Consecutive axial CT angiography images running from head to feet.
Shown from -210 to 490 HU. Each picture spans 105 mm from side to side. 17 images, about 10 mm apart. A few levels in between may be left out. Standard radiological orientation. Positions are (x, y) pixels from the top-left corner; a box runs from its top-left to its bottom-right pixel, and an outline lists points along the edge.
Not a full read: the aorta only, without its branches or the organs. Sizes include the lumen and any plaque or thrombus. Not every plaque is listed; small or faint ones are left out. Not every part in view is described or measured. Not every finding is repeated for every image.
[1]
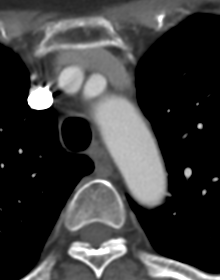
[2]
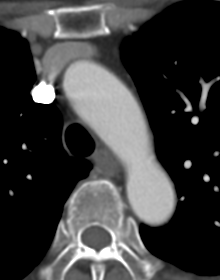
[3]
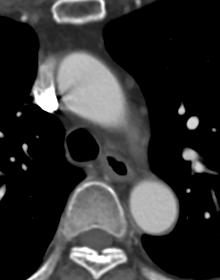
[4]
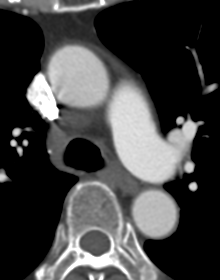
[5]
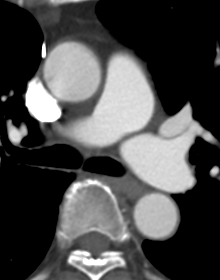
Image 2. Aortic arch outline (87, 65) (95, 65) (114, 77) (129, 92) (138, 108) (140, 119) (145, 126) (146, 146) (152, 153) (152, 163) (163, 174) (171, 191) (170, 211) (159, 221) (146, 221) (133, 208) (129, 198) (129, 167) (126, 161) (81, 114) (74, 99) (68, 94) (67, 84): not aneurysmal, dissected or narrowed, cut lengthwise, about 23 mm wide.
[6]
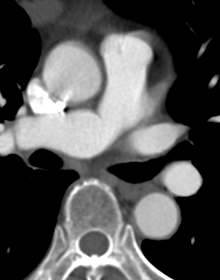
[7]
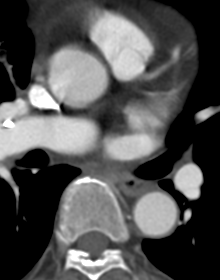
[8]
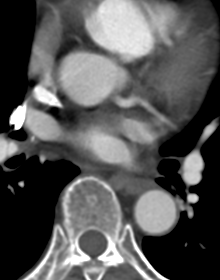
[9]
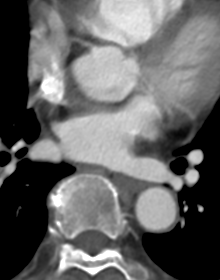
Image 8. Descending thoracic aorta outline (149, 192) (159, 192) (171, 200) (174, 215) (167, 228) (148, 230) (137, 220) (137, 205): no aneurysm, dissection or stenosis, 19 x 18 mm.
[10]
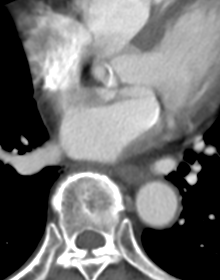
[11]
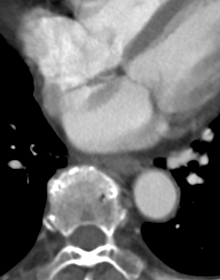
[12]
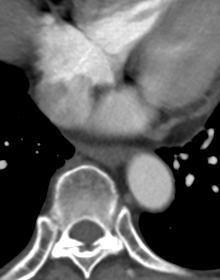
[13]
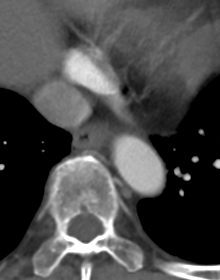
Image 11. Descending thoracic aorta outline (149, 172) (162, 174) (173, 187) (174, 201) (170, 209) (160, 216) (146, 214) (136, 201) (137, 184) (140, 178): not aneurysmal, dissected or narrowed, measuring 22 by 18 mm.
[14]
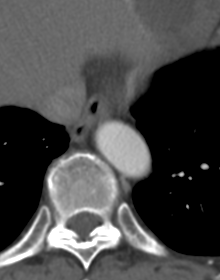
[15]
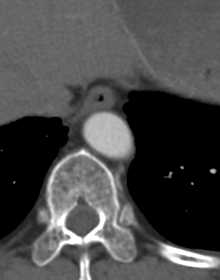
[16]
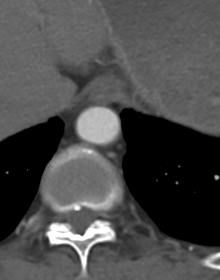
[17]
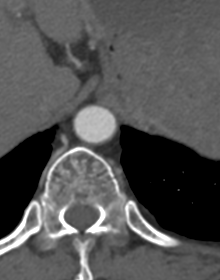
Image 17. Aorta outline (91, 108) (106, 110) (114, 119) (112, 131) (105, 138) (88, 140) (77, 131) (78, 115) (83, 110): no aneurysm, dissection or stenosis, 18 x 16 mm.
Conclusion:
No aneurysm, dissection or stenosis on these images.